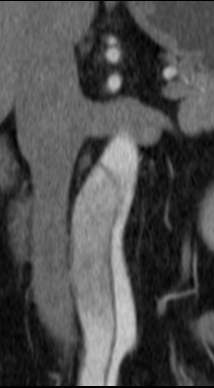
CT angiogram of the abdomen, coronal view.
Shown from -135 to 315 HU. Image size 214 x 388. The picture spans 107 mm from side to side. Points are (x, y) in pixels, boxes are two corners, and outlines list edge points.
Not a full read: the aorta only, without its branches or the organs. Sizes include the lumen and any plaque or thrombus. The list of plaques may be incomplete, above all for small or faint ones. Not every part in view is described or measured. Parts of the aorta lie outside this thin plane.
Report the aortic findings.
Abdominal aorta (71, 130)-(139, 364): dissection, up to about 27 mm wide on this picture. True lumen: outline (120, 130) (127, 131) (133, 138) (138, 158) (133, 173) (133, 193) (121, 233) (123, 264) (134, 308) (135, 341) (120, 362) (112, 364) (116, 336) (112, 228) (121, 211) (122, 195) (129, 191) (121, 189) (120, 181) (110, 176) (112, 173) (106, 170) (101, 158). False lumen: (94, 239), about 130 HU. Non-calcified plaque or thrombus: (87, 261); outline (107, 247) (110, 248) (110, 265) (104, 266) (103, 261) (107, 256) (104, 253).